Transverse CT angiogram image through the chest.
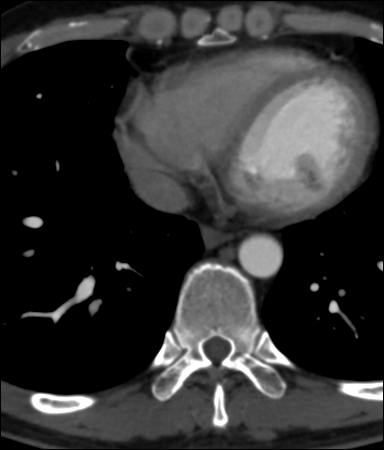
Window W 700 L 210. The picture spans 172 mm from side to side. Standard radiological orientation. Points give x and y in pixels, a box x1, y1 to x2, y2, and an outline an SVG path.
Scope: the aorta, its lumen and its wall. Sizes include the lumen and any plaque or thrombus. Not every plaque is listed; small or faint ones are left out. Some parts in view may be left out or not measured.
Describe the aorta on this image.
Descending aorta x1=240 y1=237 x2=281 y2=276: normal, diameter about 18 mm.